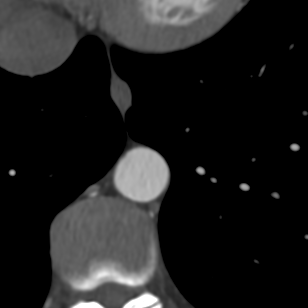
Axial CT angiogram image of the chest.
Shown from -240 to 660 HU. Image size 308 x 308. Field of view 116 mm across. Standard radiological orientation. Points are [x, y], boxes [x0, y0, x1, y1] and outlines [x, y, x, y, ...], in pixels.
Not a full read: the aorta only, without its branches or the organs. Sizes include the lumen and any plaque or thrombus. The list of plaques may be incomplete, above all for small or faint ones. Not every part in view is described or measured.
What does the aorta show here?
Descending thoracic aorta [114, 149, 166, 201]: no aneurysm, dissection or stenosis, about 20 mm across.